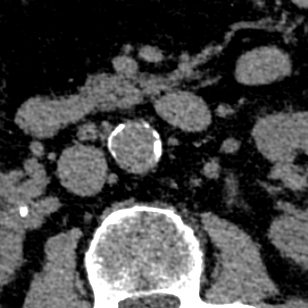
CT of the abdomen, axial slice.
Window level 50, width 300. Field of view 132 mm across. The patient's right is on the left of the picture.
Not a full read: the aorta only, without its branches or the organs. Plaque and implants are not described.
Aortic parts shown: abdominal aorta.
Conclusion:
This is an unenhanced scan. The aortic blood measures about 50 HU. No aortic aneurysm.